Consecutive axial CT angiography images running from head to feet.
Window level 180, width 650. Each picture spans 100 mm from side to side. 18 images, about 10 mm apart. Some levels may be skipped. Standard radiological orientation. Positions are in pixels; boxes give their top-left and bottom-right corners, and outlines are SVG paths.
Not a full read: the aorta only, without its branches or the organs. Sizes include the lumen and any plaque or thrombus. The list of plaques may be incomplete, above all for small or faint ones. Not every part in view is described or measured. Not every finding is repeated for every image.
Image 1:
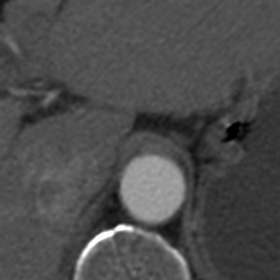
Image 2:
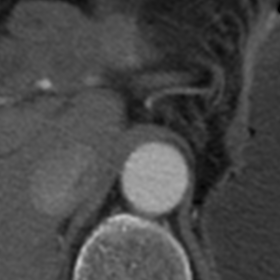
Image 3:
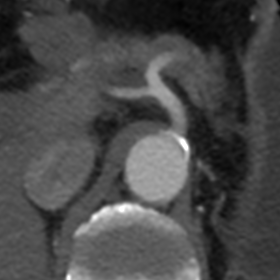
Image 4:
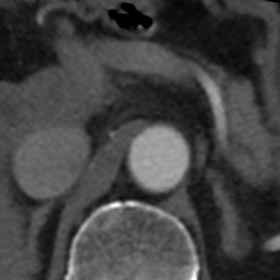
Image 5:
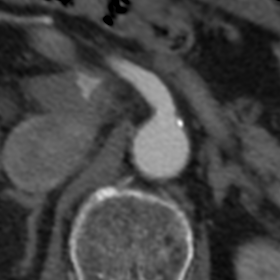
Image 2. Aorta x1=124 y1=145 x2=185 y2=209: single lumen, without aneurysm or stenosis, diameter about 23 mm.
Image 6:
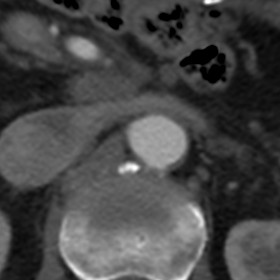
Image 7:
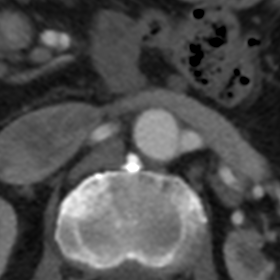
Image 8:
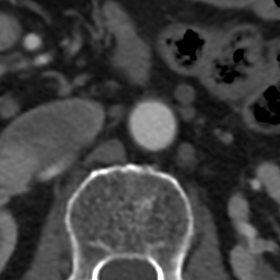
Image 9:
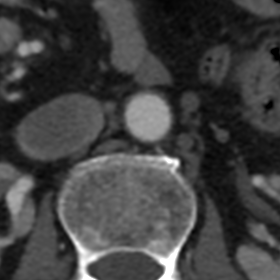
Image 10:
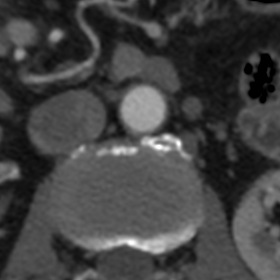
Image 9. Abdominal aorta x1=128 y1=96 x2=168 y2=138: single lumen, without aneurysm or stenosis, 16 x 15 mm.
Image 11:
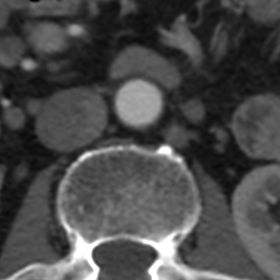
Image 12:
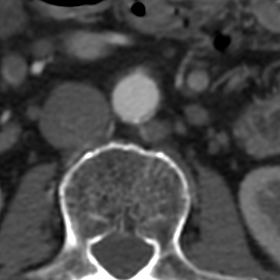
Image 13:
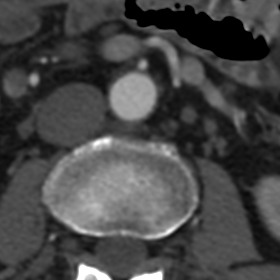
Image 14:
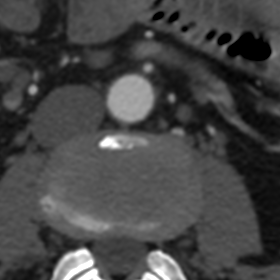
Image 11. Abdominal aorta x1=117 y1=81 x2=159 y2=123: single lumen, without aneurysm or stenosis, measuring 16 by 15 mm.
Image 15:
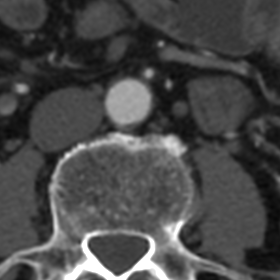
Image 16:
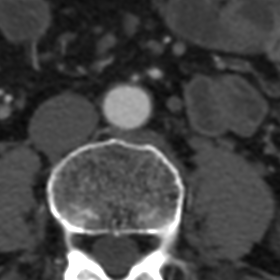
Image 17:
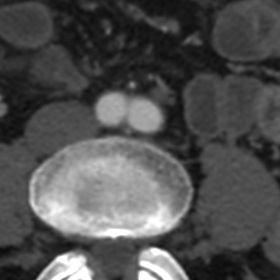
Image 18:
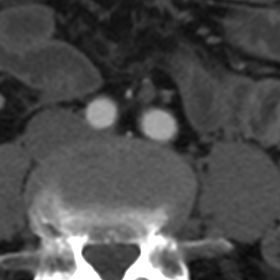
Image 17. Abdominal aorta x1=98 y1=94 x2=159 y2=129: not aneurysmal, dissected or narrowed, at or near the bifurcation, short axis about 10 mm.
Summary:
No aneurysm, dissection or stenosis on these images. Atherosclerosis, with aortic wall calcification.